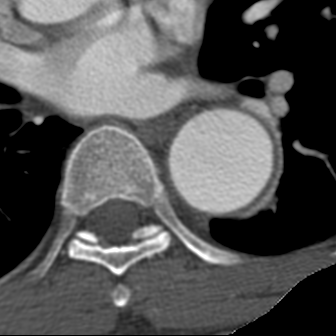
Transverse CT angiogram image through the chest.
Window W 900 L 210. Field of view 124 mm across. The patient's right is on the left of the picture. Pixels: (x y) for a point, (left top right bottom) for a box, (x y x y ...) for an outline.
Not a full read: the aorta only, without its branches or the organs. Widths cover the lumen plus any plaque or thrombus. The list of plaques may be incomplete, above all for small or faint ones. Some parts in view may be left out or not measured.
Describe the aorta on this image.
[{"segment": "descending aorta", "location": "(170 111 271 212)", "finding": "aneurysmal dilatation", "size": "diameter about 38 mm", "contrast-filled lumen": "near 400 HU"}]